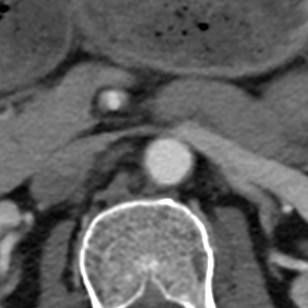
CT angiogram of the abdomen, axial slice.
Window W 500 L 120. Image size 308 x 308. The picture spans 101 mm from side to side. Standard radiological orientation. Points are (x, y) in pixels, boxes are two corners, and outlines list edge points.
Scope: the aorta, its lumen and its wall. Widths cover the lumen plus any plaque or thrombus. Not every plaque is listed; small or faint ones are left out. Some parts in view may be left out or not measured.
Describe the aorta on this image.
Abdominal aorta: (149, 139)-(189, 181)
- finding: not aneurysmal, dissected or narrowed
- size: about 14 mm across
- lumen: near 250 HU